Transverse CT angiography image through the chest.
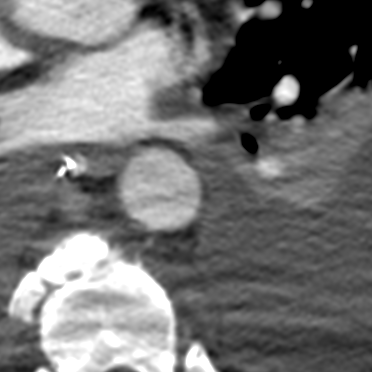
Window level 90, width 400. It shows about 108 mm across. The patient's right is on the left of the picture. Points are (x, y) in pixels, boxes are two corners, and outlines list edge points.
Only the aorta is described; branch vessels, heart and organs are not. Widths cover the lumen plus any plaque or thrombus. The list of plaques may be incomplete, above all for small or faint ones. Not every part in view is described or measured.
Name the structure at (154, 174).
Patent lumen of the descending thoracic aorta.
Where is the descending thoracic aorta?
Outline (141, 149) (173, 151) (197, 173) (199, 205) (197, 214) (187, 224) (175, 229) (146, 229) (129, 217) (119, 198) (119, 184) (122, 172).
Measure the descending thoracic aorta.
Measuring 25 by 23 mm.
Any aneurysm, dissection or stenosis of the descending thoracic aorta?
Not aneurysmal, dissected or narrowed.
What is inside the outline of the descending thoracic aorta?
Patent lumen: near 160 HU.